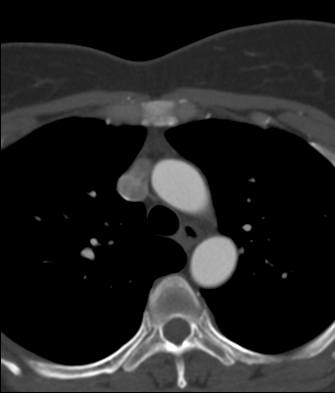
Transverse CT angiogram image through the chest.
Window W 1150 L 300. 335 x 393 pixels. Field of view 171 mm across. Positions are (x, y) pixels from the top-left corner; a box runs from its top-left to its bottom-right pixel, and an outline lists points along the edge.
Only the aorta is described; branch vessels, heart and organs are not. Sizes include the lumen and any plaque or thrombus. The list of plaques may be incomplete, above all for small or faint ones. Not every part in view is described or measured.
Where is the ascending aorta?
(152, 160)-(207, 213).
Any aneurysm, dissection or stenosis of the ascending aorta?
Normal.
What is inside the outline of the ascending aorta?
Contrast-filled lumen: about 510 HU.
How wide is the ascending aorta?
About 22 mm wide, cut at a slant.
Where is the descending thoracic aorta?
(191, 237)-(236, 286).
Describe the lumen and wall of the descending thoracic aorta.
Contrast-filled lumen: about 510 HU.
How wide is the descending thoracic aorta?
About 22 mm wide, cut at a slant.
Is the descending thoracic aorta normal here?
Unremarkable.